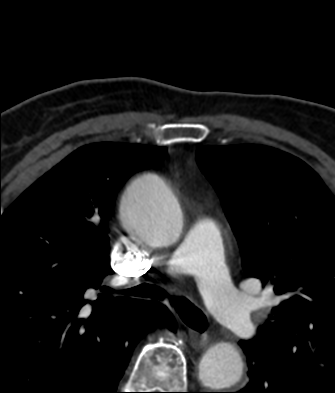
Transverse CT angiogram image through the chest.
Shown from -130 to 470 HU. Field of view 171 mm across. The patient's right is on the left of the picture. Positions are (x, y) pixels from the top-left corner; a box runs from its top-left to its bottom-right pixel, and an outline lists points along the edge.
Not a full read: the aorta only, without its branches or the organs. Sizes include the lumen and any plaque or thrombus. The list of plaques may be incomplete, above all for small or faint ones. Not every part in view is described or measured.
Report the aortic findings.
[{"segment": "ascending aorta", "location": "outline (144, 176) (160, 178) (176, 198) (181, 211) (181, 231) (177, 239) (160, 247) (151, 247) (143, 241) (135, 240) (123, 224) (121, 214) (123, 197) (127, 189) (137, 179)", "finding": "no aneurysm, dissection or stenosis", "size": "short axis about 30 mm (oblique cut)", "lumen": "about 270 HU"},
{"segment": "descending thoracic aorta", "location": "outline (219, 343) (235, 343) (243, 354) (248, 368) (247, 376) (233, 391) (205, 391) (194, 380) (194, 371) (203, 356) (211, 347)", "finding": "no aneurysm, dissection or stenosis", "size": "partly outside the picture", "lumen": "outline (219, 343) (227, 343) (237, 352) (241, 363) (241, 372) (232, 384) (212, 388) (205, 385) (199, 377) (199, 364) (207, 351), near 280 HU", "non-calcified wall material": "outline (196, 369) (202, 383) (209, 386) (211, 391) (205, 391) (195, 383) (194, 371), along the right posterior wall; outline (242, 359) (248, 368) (247, 376) (233, 391) (224, 391) (223, 388) (232, 385) (240, 377), along the left posterior wall"}]